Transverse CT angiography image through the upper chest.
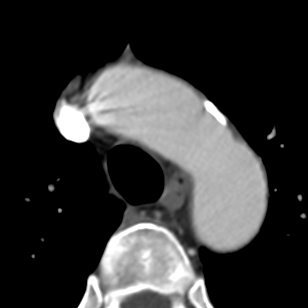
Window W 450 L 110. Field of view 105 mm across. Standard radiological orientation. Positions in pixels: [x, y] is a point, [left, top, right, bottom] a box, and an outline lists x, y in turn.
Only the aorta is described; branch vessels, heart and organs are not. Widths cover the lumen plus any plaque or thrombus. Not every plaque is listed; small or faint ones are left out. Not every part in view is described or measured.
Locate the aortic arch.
Outline [112, 67, 139, 67, 168, 77, 197, 96, 205, 96, 225, 118, 225, 128, 251, 152, 265, 182, 263, 214, 259, 226, 246, 241, 229, 249, 215, 249, 205, 243, 195, 225, 193, 173, 139, 139, 117, 133, 97, 117, 87, 101, 87, 93].
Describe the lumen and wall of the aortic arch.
Contrast-filled lumen: about 200 HU. Calcified plaque: [210, 107].
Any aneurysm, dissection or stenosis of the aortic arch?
Not aneurysmal, dissected or narrowed.
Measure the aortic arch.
Seen along its length, about 24 mm in width.